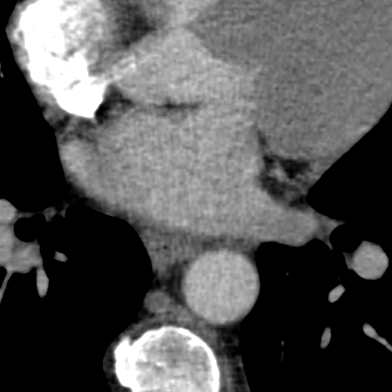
CT of the chest, axial slice.
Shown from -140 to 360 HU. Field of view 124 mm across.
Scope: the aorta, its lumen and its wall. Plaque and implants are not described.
In view: proximal ascending aorta and descending thoracic aorta.
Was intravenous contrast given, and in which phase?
This is an arterial-phase CT angiogram. Attenuation in the aorta is near 190 HU.
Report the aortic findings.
Normal aorta.